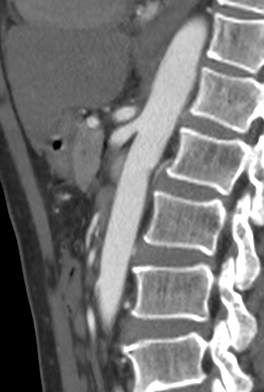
CT angiography of the abdomen, sagittal view.
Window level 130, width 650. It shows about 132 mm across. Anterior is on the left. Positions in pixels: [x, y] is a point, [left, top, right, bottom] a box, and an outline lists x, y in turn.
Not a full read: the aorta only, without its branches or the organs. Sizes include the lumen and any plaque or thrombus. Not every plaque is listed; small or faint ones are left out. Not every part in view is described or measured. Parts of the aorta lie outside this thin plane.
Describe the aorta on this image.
Aorta from the diaphragm to the abdominal part outline [192, 18, 201, 18, 207, 28, 195, 81, 158, 164, 148, 177, 122, 294, 114, 317, 110, 322, 104, 322, 97, 281, 105, 258, 104, 238, 118, 173, 135, 138, 131, 122, 139, 116, 148, 99, 157, 69, 173, 37]: single lumen, without aneurysm or stenosis, up to about 20 mm wide on this picture.